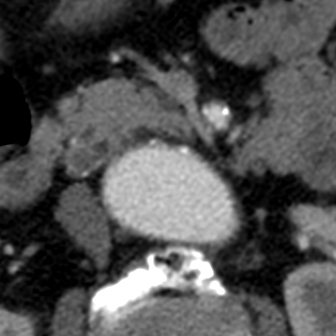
CT angiogram of the abdomen, axial slice.
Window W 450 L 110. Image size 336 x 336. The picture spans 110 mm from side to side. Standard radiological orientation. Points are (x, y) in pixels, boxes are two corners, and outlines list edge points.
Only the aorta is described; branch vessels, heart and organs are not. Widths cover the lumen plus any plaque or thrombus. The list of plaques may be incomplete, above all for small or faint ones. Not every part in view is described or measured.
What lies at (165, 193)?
Contrast-filled lumen of the abdominal aorta.
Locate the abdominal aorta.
(104, 140)-(232, 241).
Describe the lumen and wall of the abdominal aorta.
Contrast-filled lumen: near 220 HU.
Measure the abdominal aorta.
Short axis about 30 mm (oblique cut).
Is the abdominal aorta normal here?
Aneurysmal.